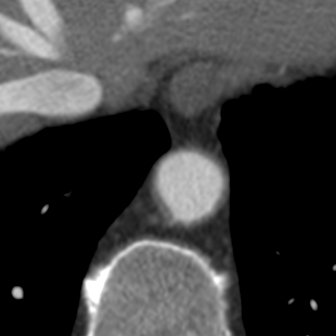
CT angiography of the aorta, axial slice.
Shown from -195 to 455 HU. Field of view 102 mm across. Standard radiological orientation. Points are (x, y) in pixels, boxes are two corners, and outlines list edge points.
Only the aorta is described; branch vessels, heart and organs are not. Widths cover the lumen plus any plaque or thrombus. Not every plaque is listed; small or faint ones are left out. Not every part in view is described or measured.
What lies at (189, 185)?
Contrast-filled lumen of the aorta.
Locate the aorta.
(156, 153)-(221, 222).
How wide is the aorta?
Measuring 22 by 20 mm.
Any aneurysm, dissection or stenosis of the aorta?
Single lumen, without aneurysm or stenosis.
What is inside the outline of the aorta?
Contrast-filled lumen: near 280 HU.